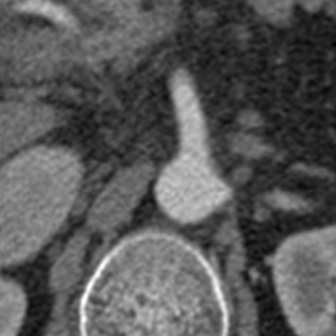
Transverse CT angiogram image through the aorta.
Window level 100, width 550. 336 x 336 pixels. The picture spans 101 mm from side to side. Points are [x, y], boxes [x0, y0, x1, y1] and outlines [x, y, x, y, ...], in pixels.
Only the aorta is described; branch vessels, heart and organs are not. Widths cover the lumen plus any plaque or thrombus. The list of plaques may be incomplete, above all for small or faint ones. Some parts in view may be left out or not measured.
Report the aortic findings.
[{"segment": "aorta", "location": "[157, 147, 225, 220]", "finding": "normal", "size": "21 x 19 mm", "contrast-filled lumen": "about 200 HU"}]